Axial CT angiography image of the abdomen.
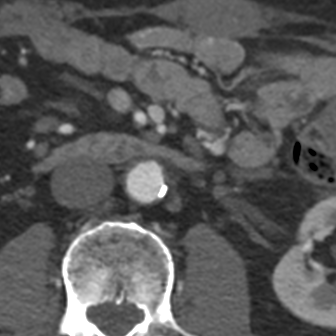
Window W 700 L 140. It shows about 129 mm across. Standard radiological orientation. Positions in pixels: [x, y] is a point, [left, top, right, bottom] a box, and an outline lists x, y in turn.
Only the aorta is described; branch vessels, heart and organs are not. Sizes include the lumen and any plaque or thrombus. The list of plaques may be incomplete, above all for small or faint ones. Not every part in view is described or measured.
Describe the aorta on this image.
Abdominal aorta outline [147, 161, 155, 161, 161, 167, 162, 181, 166, 185, 166, 191, 158, 201, 138, 201, 127, 190, 127, 175, 139, 163]: single lumen, without aneurysm or stenosis, diameter about 16 mm. Patent lumen: near 300 HU. Wall calcification: [163, 190], along the left posterior wall.